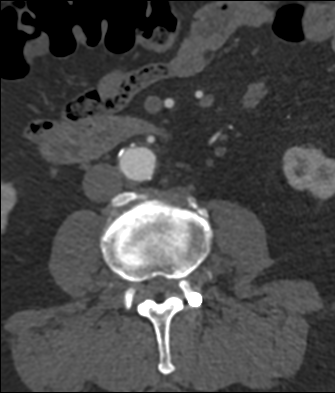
Axial CT angiography image of the abdomen.
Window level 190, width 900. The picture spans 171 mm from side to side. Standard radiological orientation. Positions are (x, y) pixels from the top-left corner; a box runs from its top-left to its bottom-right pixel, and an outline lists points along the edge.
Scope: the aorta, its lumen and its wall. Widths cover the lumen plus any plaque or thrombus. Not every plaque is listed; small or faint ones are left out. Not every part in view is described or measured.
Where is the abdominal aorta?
(118, 144)-(155, 180).
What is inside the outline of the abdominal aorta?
Patent lumen: near 340 HU. Wall calcification: (121, 152), along the right anterior wall.
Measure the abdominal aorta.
Diameter about 19 mm.
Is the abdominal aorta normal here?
No aneurysm, dissection or stenosis.